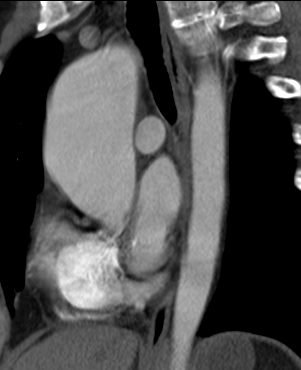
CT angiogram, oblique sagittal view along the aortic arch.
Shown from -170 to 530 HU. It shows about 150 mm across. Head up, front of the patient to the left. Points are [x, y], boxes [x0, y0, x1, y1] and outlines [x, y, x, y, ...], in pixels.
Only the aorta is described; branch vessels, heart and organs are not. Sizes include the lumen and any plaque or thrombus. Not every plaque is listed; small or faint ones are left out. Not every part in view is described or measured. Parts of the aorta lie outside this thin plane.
Findings:
Ascending aorta [43, 44, 138, 191]: aneurysmal, up to about 44 mm wide on this picture.
Aorta from the descending thoracic part to the diaphragm outline [203, 67, 204, 72, 206, 69, 212, 70, 215, 74, 223, 106, 223, 206, 212, 277, 190, 349, 187, 351, 185, 369, 170, 369, 176, 293, 181, 275, 181, 260, 187, 251, 187, 236, 192, 216, 191, 129, 194, 107, 197, 103, 197, 82, 203, 74]: not aneurysmal, dissected or narrowed, up to about 16 mm wide on this picture.
Summary:
Aneurysm of the ascending aorta.